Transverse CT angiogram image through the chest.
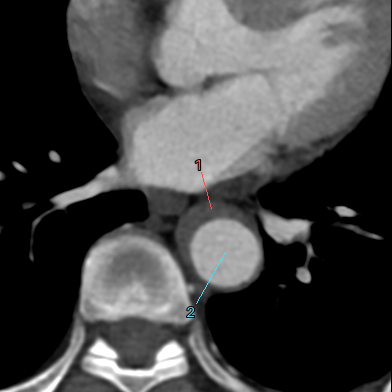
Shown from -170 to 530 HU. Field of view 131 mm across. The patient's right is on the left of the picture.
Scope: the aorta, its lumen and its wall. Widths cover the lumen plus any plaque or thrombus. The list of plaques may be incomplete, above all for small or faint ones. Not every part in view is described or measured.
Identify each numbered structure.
1. Wall thickening in the descending thoracic aorta.
2. Patent lumen of the descending thoracic aorta.
Non-enhancing wall thickening of the descending thoracic aorta.